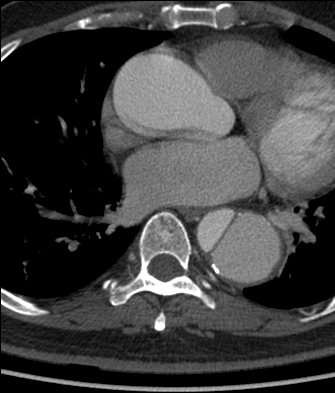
Axial CT angiogram image of the chest.
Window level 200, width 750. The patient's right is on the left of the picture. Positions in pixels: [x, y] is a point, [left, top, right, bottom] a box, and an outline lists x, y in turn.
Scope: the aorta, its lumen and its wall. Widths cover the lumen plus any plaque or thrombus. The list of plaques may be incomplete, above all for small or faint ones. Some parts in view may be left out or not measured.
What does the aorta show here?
Descending aorta [197, 207, 279, 282]: dissected, with a true and a false lumen. True lumen: outline [223, 207, 235, 211, 236, 215, 231, 220, 230, 228, 227, 231, 227, 239, 222, 246, 220, 257, 215, 265, 211, 262, 212, 253, 205, 252, 198, 243, 198, 225, 210, 211, 219, 210], on the right anterior side. False lumen: outline [246, 211, 262, 216, 261, 219, 266, 219, 268, 222, 265, 223, 267, 225, 271, 224, 277, 232, 279, 238, 279, 258, 266, 277, 253, 282, 237, 282, 220, 275, 216, 265, 221, 257, 223, 246, 228, 239, 228, 231, 233, 220, 241, 212], on the left posterior side, about 220 HU. Calcified plaque: [216, 270], along the right posterior wall.